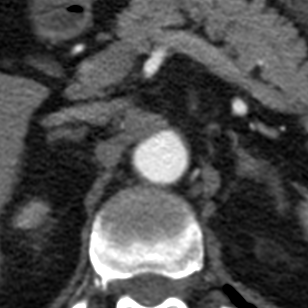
CT angiography of the aorta, axial slice.
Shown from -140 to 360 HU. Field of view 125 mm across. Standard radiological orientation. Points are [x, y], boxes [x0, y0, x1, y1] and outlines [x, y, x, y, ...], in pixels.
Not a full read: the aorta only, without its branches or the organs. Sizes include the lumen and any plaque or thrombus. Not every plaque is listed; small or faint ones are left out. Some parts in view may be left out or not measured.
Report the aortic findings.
Aorta [135, 131, 190, 182]: single lumen, without aneurysm or stenosis, measuring 23 by 21 mm.